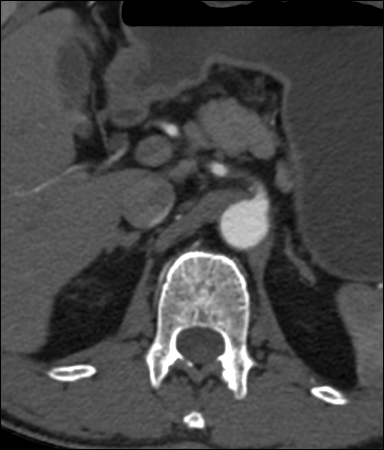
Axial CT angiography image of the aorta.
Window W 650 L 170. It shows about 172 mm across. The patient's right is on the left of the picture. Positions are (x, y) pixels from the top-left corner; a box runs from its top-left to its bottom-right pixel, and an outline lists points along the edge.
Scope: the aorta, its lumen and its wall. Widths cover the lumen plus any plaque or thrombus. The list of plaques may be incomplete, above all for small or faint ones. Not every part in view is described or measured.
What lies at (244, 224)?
Contrast-filled lumen of the aorta.
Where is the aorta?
Outline (242, 201) (261, 201) (264, 204) (266, 231) (254, 245) (233, 245) (222, 231) (222, 216) (231, 206).
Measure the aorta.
Measuring 22 by 20 mm.
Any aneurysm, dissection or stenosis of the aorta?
Not aneurysmal, dissected or narrowed.
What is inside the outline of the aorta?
Contrast-filled lumen: about 330 HU.